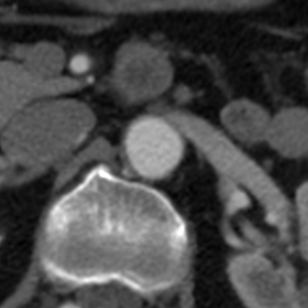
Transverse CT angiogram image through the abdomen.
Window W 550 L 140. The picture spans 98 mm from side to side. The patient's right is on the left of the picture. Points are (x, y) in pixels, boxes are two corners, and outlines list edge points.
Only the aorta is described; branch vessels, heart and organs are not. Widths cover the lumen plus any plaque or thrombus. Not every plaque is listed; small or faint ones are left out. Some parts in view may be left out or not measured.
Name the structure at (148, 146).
Lumen of the abdominal aorta.
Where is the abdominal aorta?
Outline (146, 119) (162, 121) (179, 140) (177, 159) (159, 175) (143, 175) (133, 165) (127, 149) (131, 128).
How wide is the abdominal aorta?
Measuring 18 by 16 mm.
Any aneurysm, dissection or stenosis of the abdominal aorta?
Unremarkable.
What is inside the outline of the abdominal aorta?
Lumen: near 230 HU.